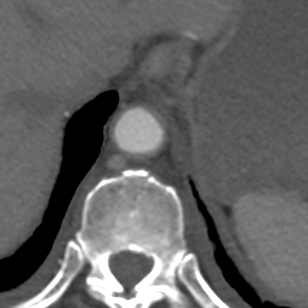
CT angiography of the aorta, axial slice.
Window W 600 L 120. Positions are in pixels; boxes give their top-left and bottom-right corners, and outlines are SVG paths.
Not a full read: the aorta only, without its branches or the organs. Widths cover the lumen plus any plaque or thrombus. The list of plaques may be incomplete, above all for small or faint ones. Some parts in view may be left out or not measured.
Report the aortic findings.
Aorta x1=111 y1=103 x2=166 y2=157: no aneurysm, dissection or stenosis. Lumen: outline M131 110L150 114L161 130V139L147 151L122 148L116 137L120 119Z, near 230 HU. Non-calcified wall material: outline M131 103L154 107L166 124V136H162V130L150 113L131 109L119 119L115 137L112 138L113 119Z, along the anterior wall, near 70 HU.